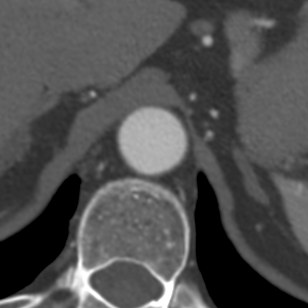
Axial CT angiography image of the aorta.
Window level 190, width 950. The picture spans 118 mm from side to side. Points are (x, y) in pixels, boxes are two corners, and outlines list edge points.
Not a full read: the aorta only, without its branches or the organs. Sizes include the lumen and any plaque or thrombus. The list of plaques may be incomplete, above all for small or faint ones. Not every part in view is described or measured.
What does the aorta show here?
Aorta (118, 106)-(185, 175): single lumen, without aneurysm or stenosis, about 26 mm across. Lumen: near 370 HU.